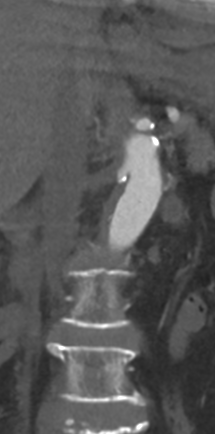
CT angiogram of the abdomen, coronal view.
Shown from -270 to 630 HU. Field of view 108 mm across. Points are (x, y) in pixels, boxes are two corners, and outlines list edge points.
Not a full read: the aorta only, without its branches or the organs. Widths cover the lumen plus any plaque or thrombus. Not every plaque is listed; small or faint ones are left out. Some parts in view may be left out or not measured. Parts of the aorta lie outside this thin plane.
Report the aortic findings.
Abdominal aorta outline (119, 126) (156, 137) (161, 181) (153, 212) (127, 246) (108, 242) (109, 230) (101, 224) (105, 223) (108, 196) (117, 185) (109, 165) (116, 162) (112, 149) (120, 145) (112, 144) (117, 140) (111, 138): no aneurysm, dissection or stenosis, up to about 22 mm wide on this picture. Lumen: outline (137, 134) (145, 135) (155, 147) (161, 193) (153, 212) (138, 235) (127, 246) (115, 246) (109, 240) (112, 217) (131, 175) (127, 168) (123, 170) (122, 177) (119, 179) (118, 171) (124, 165) (127, 167) (131, 165) (130, 162) (124, 162) (127, 156) (126, 145) (132, 135), near 360 HU. Non-calcified wall material: outline (123, 181) (126, 183) (124, 192) (118, 199) (114, 211) (110, 213) (110, 225) (106, 227) (104, 212) (108, 196) (116, 188) (117, 183); outline (121, 126) (126, 126) (126, 130) (132, 131) (133, 134) (126, 140) (124, 146) (126, 156) (122, 167) (114, 174) (110, 169) (111, 164) (116, 162) (112, 154) (116, 151) (115, 147) (120, 145) (113, 137). Wall calcification: (155, 141).